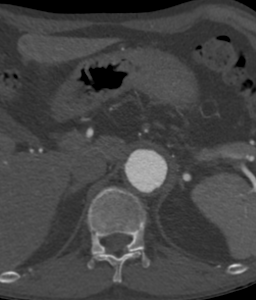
CT angiogram of the aorta, axial slice.
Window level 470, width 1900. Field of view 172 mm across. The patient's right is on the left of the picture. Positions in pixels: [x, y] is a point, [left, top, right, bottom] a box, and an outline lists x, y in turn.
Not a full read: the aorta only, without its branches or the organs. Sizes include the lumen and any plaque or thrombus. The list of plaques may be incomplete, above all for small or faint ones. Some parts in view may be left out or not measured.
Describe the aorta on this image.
[{"segment": "aorta", "location": "outline [143, 144, 151, 144, 158, 147, 164, 153, 167, 160, 164, 183, 156, 193, 149, 196, 141, 196, 134, 193, 128, 187, 125, 180, 124, 164, 130, 153, 136, 147]", "finding": "dilated", "size": "about 33 mm across", "patent lumen": "outline [137, 149, 150, 149, 155, 151, 163, 157, 167, 166, 165, 178, 162, 183, 159, 187, 156, 187, 150, 192, 142, 192, 133, 186, 128, 180, 124, 170, 124, 164, 128, 157]", "non-calcified plaque or thrombus": "outline [127, 180, 133, 187, 142, 193, 150, 193, 156, 188, 160, 189, 152, 195, 141, 196, 134, 193, 128, 187, 126, 183], on the posterior side; [152, 147], along the anterior wall"}]